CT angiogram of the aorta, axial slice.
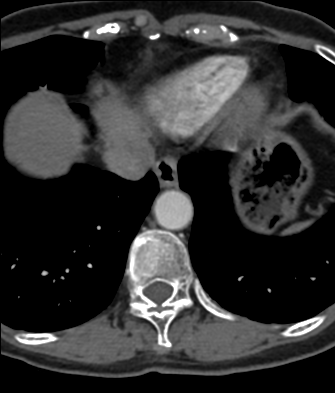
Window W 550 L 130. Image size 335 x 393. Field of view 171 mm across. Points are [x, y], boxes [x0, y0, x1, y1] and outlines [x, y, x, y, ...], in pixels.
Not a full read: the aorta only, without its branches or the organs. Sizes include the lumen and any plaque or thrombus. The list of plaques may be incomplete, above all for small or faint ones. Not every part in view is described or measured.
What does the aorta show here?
[{"segment": "aorta", "location": "outline [165, 193, 179, 193, 189, 203, 189, 219, 180, 227, 165, 227, 157, 219, 156, 204]", "finding": "not aneurysmal, dissected or narrowed", "size": "diameter about 18 mm"}]